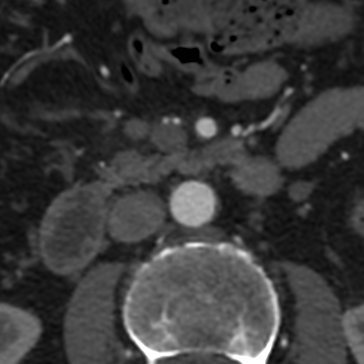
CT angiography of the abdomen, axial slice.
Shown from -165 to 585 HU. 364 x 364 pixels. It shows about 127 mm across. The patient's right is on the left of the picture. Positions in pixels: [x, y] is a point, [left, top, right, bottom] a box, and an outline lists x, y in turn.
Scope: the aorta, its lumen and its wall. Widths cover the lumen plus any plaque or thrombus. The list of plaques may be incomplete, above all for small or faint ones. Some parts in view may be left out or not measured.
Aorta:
Abdominal aorta outline [184, 183, 200, 183, 213, 196, 213, 211, 198, 225, 188, 225, 173, 214, 173, 194]: single lumen, without aneurysm or stenosis, about 15 mm across. Contrast-filled lumen: near 320 HU.
Impression:
No aneurysm, dissection or stenosis here.